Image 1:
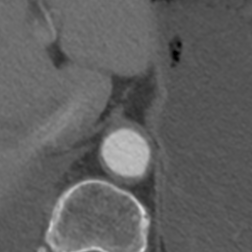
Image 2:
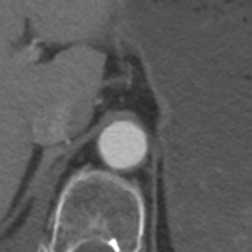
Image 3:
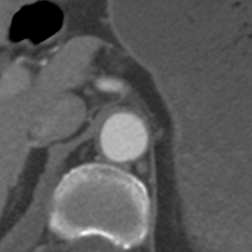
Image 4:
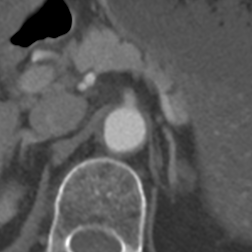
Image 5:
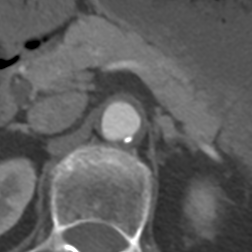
CT angiography of the aorta, axial stack going downward.
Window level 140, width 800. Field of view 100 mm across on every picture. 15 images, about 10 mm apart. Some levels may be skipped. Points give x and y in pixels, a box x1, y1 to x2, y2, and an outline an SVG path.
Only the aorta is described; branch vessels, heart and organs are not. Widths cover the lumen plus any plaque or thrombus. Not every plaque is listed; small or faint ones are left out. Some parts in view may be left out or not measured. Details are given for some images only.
Image 4. Abdominal aorta x1=105 y1=107 x2=144 y2=151: single lumen, without aneurysm or stenosis, 18 x 16 mm.
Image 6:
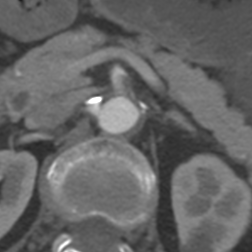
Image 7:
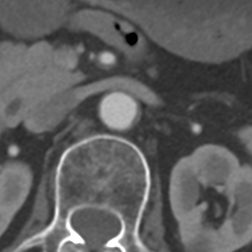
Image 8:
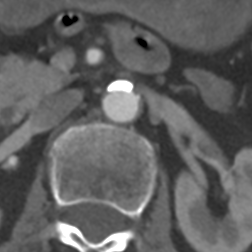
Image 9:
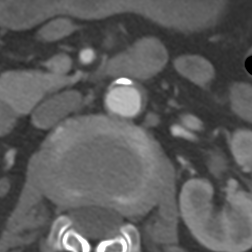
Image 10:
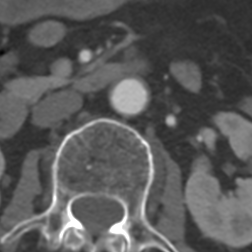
Image 8. Abdominal aorta x1=103 y1=81 x2=138 y2=121: no aneurysm, dissection or stenosis, measuring 17 by 14 mm. Contrast-filled lumen: (x=120, y=107). Wall calcification: (x=128, y=86), along the anterior wall.
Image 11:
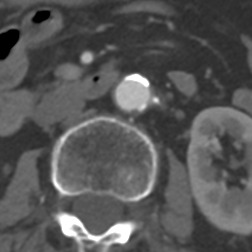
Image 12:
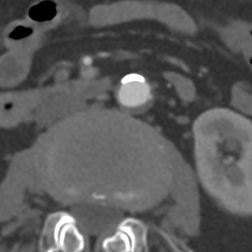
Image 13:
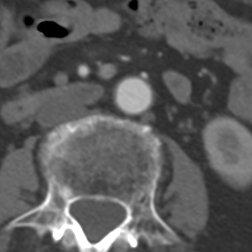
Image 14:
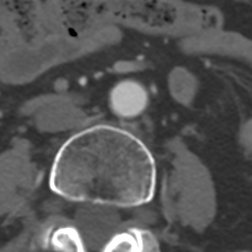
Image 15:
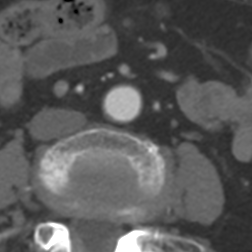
Image 13. Abdominal aorta x1=117 y1=78 x2=151 y2=112: not aneurysmal, dissected or narrowed, about 14 mm across.
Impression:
No aneurysm, dissection or stenosis on these images. Atherosclerosis, with calcified plaque.